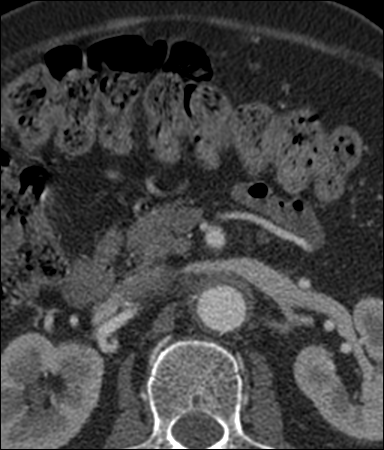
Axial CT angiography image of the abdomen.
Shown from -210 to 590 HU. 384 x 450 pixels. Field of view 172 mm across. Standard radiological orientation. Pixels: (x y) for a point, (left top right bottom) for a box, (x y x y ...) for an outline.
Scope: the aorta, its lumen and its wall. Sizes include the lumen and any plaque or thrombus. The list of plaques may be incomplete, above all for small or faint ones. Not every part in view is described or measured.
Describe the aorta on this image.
Abdominal aorta: (191 275 251 333)
- finding: dissection, with two lumens
- size: measuring 28 by 26 mm
- true lumen: outline (216 287 233 288 243 300 245 309 242 321 233 329 213 329 198 314 201 294), near 290 HU
- false lumen: (227 280), along the anterior wall, near 70 HU